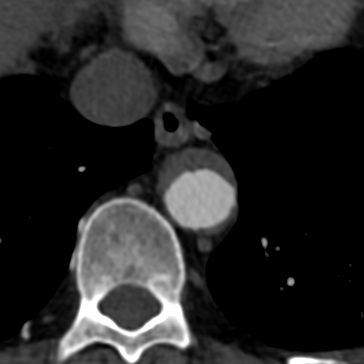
CT angiogram of the chest, axial slice.
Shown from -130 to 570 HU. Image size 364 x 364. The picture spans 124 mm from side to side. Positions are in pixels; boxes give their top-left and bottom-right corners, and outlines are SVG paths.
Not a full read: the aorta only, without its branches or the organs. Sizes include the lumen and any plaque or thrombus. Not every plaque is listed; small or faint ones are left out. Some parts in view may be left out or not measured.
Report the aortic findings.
Descending thoracic aorta: outline M183 151L215 153L231 171L234 205L229 214L213 226H183L167 209L161 195L159 167L167 157Z
- finding: non-enhancing thickening of the wall
- size: about 27 mm across
- contrast-filled lumen: outline M204 169L212 170L233 187L234 205L229 214L213 226H183L167 209L165 192L183 172Z, along the posterior wall, taking 65% of the vessel's area, about 330 HU
- wall thickening: outline M183 151H209L219 155L227 163L233 183L229 184L206 167L187 169L162 191L161 163Z, along the anterior wall, about 60 HU